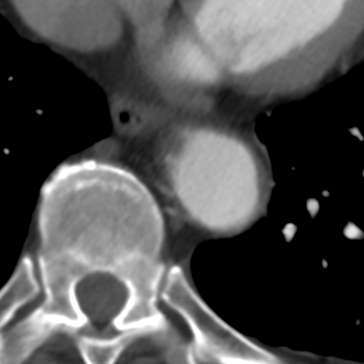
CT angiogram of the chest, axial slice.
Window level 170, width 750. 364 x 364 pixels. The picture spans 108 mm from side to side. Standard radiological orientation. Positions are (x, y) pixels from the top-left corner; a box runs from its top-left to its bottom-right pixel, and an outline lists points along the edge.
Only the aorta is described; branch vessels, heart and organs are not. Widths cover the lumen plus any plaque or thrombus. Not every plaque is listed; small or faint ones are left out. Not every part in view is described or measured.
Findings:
Descending aorta outline (197, 134) (225, 136) (238, 143) (252, 161) (255, 205) (243, 221) (233, 226) (209, 226) (177, 194) (177, 164): single lumen, without aneurysm or stenosis, about 23 mm wide, cut at a slant. Lumen: near 330 HU.
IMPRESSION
No aneurysm, dissection or stenosis here.